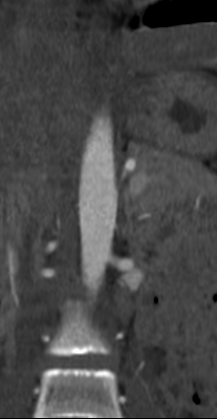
Coronal CT angiography reformat of the abdominal aorta.
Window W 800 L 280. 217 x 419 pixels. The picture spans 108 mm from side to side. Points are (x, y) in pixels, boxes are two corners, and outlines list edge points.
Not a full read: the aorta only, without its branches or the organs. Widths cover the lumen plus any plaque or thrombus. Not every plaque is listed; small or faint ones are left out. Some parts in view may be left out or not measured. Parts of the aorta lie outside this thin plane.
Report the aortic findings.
[{"segment": "abdominal aorta", "location": "(78, 121)-(116, 288)", "finding": "normal", "size": "up to about 18 mm wide on this picture"}]